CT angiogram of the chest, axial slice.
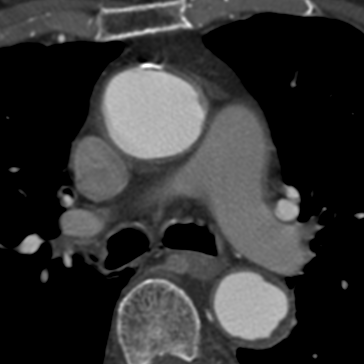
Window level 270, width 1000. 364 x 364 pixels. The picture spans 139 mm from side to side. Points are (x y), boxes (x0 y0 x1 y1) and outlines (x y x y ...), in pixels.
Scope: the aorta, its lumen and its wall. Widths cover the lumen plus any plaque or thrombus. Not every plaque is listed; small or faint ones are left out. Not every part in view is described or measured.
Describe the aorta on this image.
Ascending aorta (105 58 202 157): borderline calibre; not dissected or narrowed, measuring 39 by 35 mm. Wall calcification: (146 65), on the anterior side.
Descending thoracic aorta (215 272 288 338): no aneurysm, dissection or stenosis, 29 x 25 mm.